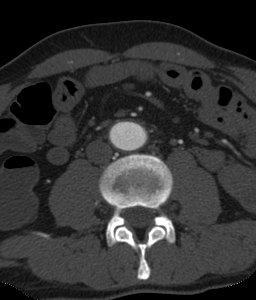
Axial CT angiogram image of the abdomen.
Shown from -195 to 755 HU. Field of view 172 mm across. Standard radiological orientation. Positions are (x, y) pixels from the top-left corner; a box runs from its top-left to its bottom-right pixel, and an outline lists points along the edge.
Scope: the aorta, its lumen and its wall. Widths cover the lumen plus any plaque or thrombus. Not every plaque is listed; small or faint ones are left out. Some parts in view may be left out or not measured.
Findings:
Abdominal aorta outline (121, 122) (132, 122) (142, 128) (145, 134) (145, 140) (140, 146) (134, 149) (122, 149) (112, 142) (110, 138) (111, 129) (117, 123): single lumen, without aneurysm or stenosis, about 19 mm wide, cut at a slant. Lumen: about 430 HU.
Conclusion:
No aneurysm, dissection or stenosis here.